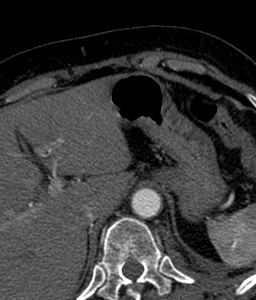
Axial CT angiography image of the aorta.
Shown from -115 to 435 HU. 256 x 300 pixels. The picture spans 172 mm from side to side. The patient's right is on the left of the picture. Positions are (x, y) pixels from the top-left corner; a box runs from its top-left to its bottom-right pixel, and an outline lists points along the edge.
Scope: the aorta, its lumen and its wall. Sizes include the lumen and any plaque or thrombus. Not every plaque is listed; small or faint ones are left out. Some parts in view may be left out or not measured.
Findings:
Aorta (133, 189)-(159, 216): not aneurysmal, dissected or narrowed, about 18 mm across.
IMPRESSION
No aneurysm, dissection or stenosis here.